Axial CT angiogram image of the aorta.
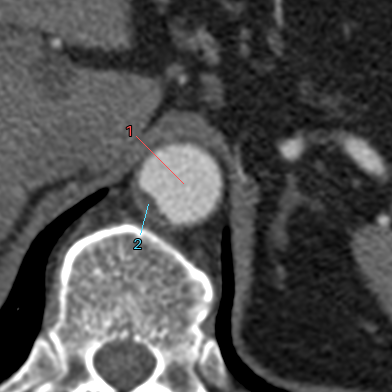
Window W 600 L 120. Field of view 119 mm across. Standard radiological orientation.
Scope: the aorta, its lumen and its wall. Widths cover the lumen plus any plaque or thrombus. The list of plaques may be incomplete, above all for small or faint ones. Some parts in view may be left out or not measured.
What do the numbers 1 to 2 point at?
1. Contrast-filled lumen of the aorta.
2. Non-calcified plaque or thrombus in the aorta.
No aneurysm, dissection or stenosis here. Non-calcified plaque or thrombus.